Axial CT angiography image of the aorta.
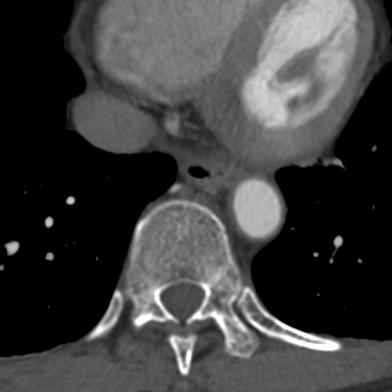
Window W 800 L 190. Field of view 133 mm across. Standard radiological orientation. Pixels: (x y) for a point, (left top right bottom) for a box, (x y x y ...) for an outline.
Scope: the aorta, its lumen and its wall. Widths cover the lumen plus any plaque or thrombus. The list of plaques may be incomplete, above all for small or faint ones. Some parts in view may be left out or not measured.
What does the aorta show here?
[{"segment": "aorta", "location": "(233 179 281 237)", "finding": "no aneurysm, dissection or stenosis", "size": "short axis about 16 mm (oblique cut)", "contrast-filled lumen": "about 360 HU"}]